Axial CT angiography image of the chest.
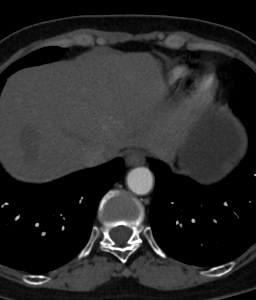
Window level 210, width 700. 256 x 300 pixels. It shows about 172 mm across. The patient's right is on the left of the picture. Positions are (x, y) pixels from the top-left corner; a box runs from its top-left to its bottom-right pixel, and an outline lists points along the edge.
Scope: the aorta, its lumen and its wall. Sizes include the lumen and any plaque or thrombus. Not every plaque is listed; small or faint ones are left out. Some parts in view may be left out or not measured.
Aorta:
Descending aorta (127, 167)-(152, 194): single lumen, without aneurysm or stenosis, about 18 mm across. Contrast-filled lumen: near 310 HU.
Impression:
No aneurysm, dissection or stenosis here.